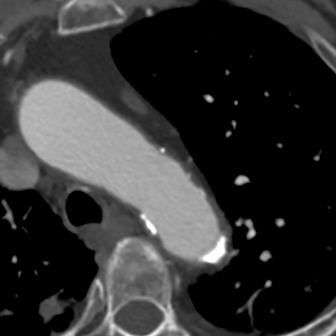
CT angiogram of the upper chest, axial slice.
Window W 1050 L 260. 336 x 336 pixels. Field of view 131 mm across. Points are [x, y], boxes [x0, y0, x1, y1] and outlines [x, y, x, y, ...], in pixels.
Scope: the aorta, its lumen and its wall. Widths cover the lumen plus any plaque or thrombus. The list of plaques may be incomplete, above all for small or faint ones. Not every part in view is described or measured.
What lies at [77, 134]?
Patent lumen of the aortic arch.
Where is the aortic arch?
Outline [46, 78, 72, 83, 88, 92, 152, 144, 164, 147, 207, 190, 223, 213, 228, 235, 226, 256, 217, 267, 200, 267, 171, 255, 131, 206, 105, 191, 88, 193, 76, 179, 39, 160, 20, 134, 17, 106, 33, 83].
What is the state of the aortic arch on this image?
No aneurysm, dissection or stenosis.
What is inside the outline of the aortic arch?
Patent lumen: about 430 HU. Non-calcified wall material: outline [214, 203, 223, 213, 225, 231, 220, 228, 212, 205], about 30 HU. Wall calcification: [150, 226]; [162, 150]; [219, 251].
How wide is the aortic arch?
Cut lengthwise, about 32 mm wide.